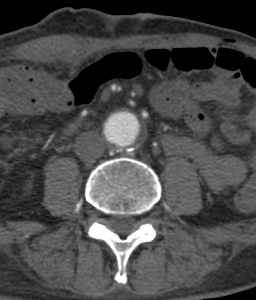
Transverse CT angiogram image through the abdomen.
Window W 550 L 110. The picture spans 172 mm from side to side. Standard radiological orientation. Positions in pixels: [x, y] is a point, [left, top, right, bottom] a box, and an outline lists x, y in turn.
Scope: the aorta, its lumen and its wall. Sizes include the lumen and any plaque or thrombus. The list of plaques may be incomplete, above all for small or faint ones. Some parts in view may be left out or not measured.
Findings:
Abdominal aorta [103, 109, 145, 153]: dilated, diameter about 30 mm. Lumen: [122, 128]. Non-calcified wall material: [113, 146], on the right posterior side; outline [128, 109, 136, 112, 145, 124, 144, 139, 137, 147, 132, 145, 139, 134, 140, 124, 137, 117, 132, 112, 128, 111], on the left side. Wall calcification: [130, 149], on the posterior side.
Summary:
Dilatation of the abdominal aorta. Atherosclerosis, with calcified plaque and non-calcified plaque or thrombus.